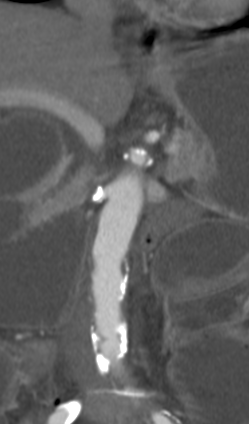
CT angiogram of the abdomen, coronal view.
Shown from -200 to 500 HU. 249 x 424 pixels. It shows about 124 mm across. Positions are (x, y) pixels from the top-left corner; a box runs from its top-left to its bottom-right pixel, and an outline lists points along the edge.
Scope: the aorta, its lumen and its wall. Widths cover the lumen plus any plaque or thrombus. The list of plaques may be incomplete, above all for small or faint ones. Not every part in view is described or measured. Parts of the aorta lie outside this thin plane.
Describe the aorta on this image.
[{"segment": "abdominal aorta", "location": "outline (128, 175) (138, 178) (141, 196) (146, 199) (127, 260) (127, 359) (120, 359) (101, 375) (91, 339) (91, 260) (87, 257) (97, 231) (98, 210) (104, 203) (101, 198) (108, 185)", "finding": "no aneurysm, dissection or stenosis", "size": "up to about 20 mm wide on this picture", "lumen": "(118, 221), near 310 HU", "non-calcified plaque or thrombus": "outline (122, 300) (126, 303) (126, 318) (120, 312)", "wall calcification": "(102, 363); (122, 286); (123, 347)"}]